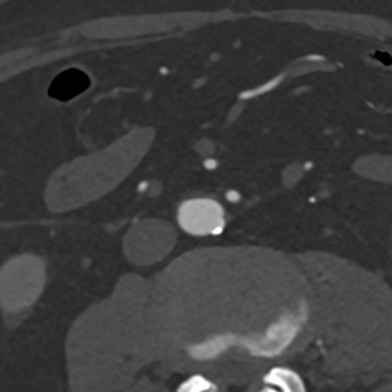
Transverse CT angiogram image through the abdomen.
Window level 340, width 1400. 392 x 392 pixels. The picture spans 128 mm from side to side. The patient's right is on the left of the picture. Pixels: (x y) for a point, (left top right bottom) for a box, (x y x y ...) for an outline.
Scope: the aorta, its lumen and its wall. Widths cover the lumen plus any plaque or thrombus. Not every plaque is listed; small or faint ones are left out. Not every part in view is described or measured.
Aorta:
Abdominal aorta (179 193 223 232): no aneurysm, dissection or stenosis, measuring 15 by 13 mm. Contrast-filled lumen: outline (194 199 209 199 221 207 221 220 210 232 190 232 179 221 179 208), near 540 HU. Calcified plaque: (218 230), on the left posterior side.
IMPRESSION
No aneurysm, dissection or stenosis here. Atherosclerosis, with calcified plaque.